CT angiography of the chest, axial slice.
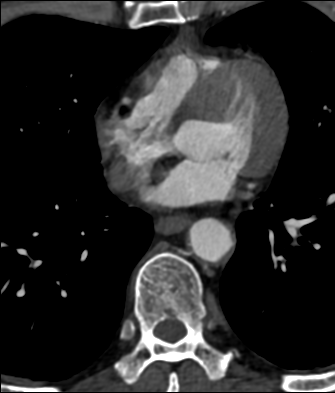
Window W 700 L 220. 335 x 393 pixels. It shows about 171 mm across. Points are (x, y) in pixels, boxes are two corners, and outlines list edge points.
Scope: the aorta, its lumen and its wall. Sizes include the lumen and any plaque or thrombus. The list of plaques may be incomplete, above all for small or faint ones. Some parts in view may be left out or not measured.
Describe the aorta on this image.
Descending thoracic aorta: (190, 219)-(235, 264)
- finding: single lumen, without aneurysm or stenosis
- size: about 24 mm across
- lumen: about 330 HU
- non-calcified plaque or thrombus: outline (233, 245) (235, 248) (231, 256) (226, 261) (217, 264) (216, 262), along the left posterior wall